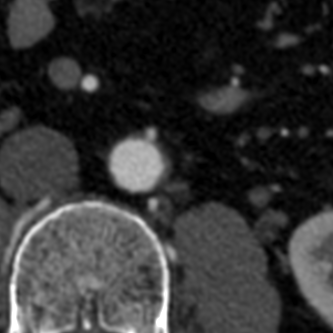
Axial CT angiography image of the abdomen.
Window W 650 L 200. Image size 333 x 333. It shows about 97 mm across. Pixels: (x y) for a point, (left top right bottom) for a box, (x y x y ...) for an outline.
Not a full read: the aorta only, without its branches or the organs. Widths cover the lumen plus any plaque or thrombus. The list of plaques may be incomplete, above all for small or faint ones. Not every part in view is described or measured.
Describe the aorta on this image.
Abdominal aorta (111 141 168 188): single lumen, without aneurysm or stenosis, 17 x 14 mm. Patent lumen: about 320 HU.